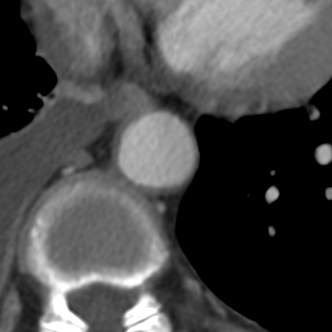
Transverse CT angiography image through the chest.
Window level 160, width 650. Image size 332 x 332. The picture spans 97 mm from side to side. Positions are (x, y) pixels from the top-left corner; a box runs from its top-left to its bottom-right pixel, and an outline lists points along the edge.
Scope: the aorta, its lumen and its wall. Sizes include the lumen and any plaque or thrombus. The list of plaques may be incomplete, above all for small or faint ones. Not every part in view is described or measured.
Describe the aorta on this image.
Descending aorta: outline (149, 106) (176, 113) (191, 128) (198, 146) (191, 174) (177, 188) (159, 195) (130, 188) (116, 174) (109, 155) (116, 128) (131, 113)
- finding: no aneurysm, dissection or stenosis
- size: diameter about 25 mm
- contrast-filled lumen: outline (149, 113) (163, 113) (166, 120) (175, 118) (189, 139) (189, 169) (180, 180) (165, 181) (161, 186) (130, 179) (118, 162) (128, 127)
- non-calcified plaque or thrombus: outline (149, 106) (160, 110) (149, 112) (127, 127) (120, 153) (113, 159) (109, 146) (116, 128) (131, 113), on the right anterior side; outline (128, 180) (151, 187) (176, 181) (179, 186) (167, 193) (149, 195) (130, 188), along the posterior wall; (194, 148), on the left side